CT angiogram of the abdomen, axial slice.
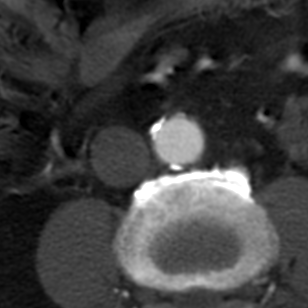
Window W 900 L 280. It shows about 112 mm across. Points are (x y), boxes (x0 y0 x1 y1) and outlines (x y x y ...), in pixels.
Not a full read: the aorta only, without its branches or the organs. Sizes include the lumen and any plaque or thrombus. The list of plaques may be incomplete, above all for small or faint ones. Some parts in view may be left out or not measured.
Aorta:
Abdominal aorta (153 116 203 170): not aneurysmal, dissected or narrowed, measuring 20 by 18 mm. Wall calcification: (156 127), on the right anterior side; (175 167), on the posterior side.
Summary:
No aneurysm, dissection or stenosis here. Atherosclerosis, with aortic wall calcification.